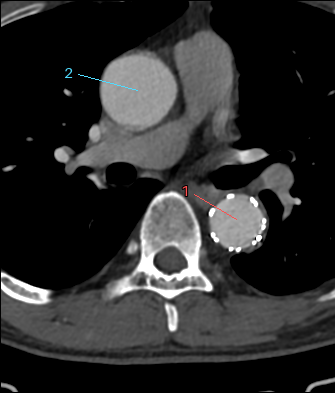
Transverse CT angiogram image through the chest.
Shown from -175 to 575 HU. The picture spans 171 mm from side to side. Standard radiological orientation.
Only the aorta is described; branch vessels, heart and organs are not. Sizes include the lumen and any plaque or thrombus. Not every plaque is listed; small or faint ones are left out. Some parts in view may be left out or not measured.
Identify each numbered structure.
1. Contrast-filled lumen of the descending aorta.
2. Contrast-filled lumen of the ascending aorta.
Borderline calibre of the ascending aorta.